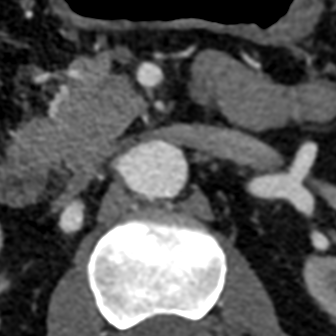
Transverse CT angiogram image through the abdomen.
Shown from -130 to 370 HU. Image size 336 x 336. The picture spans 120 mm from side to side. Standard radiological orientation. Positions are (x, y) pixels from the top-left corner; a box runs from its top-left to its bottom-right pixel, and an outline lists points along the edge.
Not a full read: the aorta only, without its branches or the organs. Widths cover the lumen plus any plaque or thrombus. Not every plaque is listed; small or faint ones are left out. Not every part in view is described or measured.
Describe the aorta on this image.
Abdominal aorta: (118, 140)-(185, 196)
- finding: single lumen, without aneurysm or stenosis
- size: 24 x 20 mm